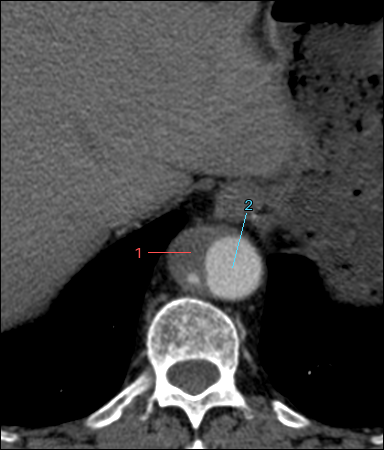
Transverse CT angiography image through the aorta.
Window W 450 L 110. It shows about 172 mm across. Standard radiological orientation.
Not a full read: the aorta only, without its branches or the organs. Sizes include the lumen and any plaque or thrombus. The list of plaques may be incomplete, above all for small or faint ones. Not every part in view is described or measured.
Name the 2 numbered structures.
1. Non-calcified plaque or thrombus in the aorta.
2. True lumen of the aorta.
Dissection of the aorta.